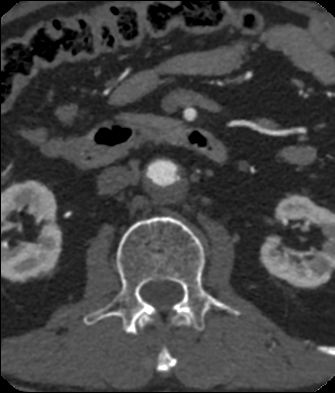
Axial CT angiogram image of the abdomen.
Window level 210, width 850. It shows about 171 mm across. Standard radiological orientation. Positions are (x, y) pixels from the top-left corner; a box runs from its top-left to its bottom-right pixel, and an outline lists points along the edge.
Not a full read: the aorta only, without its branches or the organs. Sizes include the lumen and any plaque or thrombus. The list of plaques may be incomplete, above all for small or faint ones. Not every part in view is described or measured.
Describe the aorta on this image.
Abdominal aorta: outline (156, 157) (169, 157) (175, 160) (188, 176) (188, 189) (177, 201) (161, 202) (143, 184) (143, 170)
- finding: non-enhancing wall thickening beside a narrowed lumen
- size: about 22 mm wide, cut at a slant
- contrast-filled lumen: (160, 172), on the right anterior side, 35% of the cross-section
- wall thickening: (170, 193), on the left posterior side